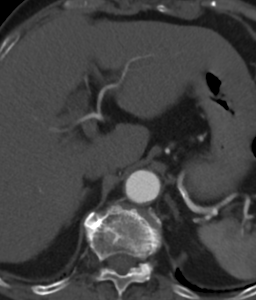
Axial CT angiography image of the aorta.
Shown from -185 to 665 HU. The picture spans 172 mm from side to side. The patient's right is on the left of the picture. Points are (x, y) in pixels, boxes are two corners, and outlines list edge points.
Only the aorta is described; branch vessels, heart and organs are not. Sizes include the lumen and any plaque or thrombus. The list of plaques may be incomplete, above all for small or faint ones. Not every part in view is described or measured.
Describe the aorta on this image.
[{"segment": "aorta", "location": "(125, 170)-(159, 202)", "finding": "not aneurysmal, dissected or narrowed", "size": "about 23 mm across"}]